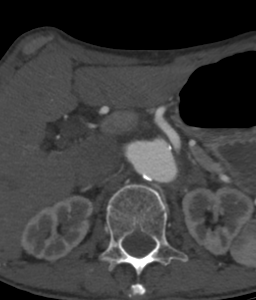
CT angiography of the abdomen, axial slice.
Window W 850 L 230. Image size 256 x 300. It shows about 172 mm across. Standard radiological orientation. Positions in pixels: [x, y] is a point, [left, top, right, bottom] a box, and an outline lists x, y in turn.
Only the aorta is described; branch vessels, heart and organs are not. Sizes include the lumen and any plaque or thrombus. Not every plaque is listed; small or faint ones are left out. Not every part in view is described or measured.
Findings:
Abdominal aorta [125, 140, 176, 182]: wider than usual, short axis about 26 mm (oblique cut). Wall calcification: [146, 177], along the posterior wall; [169, 147], along the left anterior wall.
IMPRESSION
Mild dilatation of the abdominal aorta. Calcified plaque.